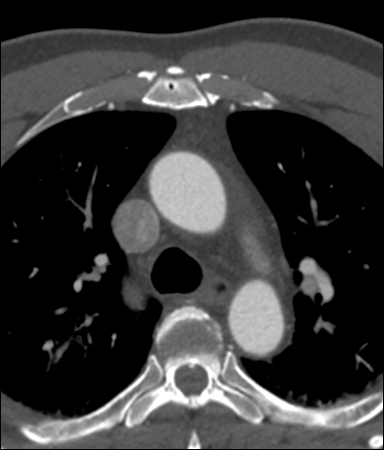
Transverse CT angiography image through the chest.
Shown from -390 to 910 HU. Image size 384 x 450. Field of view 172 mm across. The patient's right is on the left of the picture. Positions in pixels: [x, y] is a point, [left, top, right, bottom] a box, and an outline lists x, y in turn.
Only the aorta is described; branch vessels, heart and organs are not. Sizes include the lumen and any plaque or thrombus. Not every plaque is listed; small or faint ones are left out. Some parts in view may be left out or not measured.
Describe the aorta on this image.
Ascending aorta outline [172, 152, 194, 153, 203, 158, 218, 174, 225, 193, 225, 217, 215, 231, 195, 233, 181, 228, 165, 218, 152, 200, 149, 177, 153, 165, 162, 156]: no aneurysm, dissection or stenosis, short axis about 31 mm (oblique cut).
Descending thoracic aorta outline [254, 279, 265, 281, 275, 291, 284, 323, 279, 343, 266, 354, 244, 351, 233, 338, 228, 324, 228, 312, 236, 292, 246, 282]: unremarkable, short axis about 25 mm (oblique cut). Patent lumen: near 580 HU.